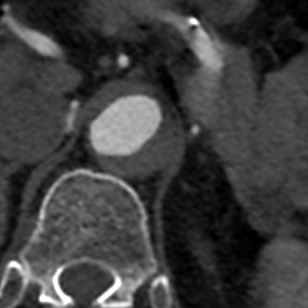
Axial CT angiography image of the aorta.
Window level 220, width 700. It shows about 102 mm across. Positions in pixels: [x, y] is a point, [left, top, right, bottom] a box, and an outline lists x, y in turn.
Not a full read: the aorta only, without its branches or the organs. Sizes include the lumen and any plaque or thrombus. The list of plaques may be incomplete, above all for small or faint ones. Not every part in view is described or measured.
FINDINGS
Aorta [90, 93, 170, 173]: dissected, with a true and a false lumen, measuring 28 by 26 mm. True lumen: outline [127, 97, 149, 97, 156, 101, 160, 120, 154, 132, 127, 154, 95, 151, 90, 144, 90, 124, 112, 103]. False lumen: [148, 155], along the left posterior wall, near 70 HU.
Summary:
Dissection of the aorta.